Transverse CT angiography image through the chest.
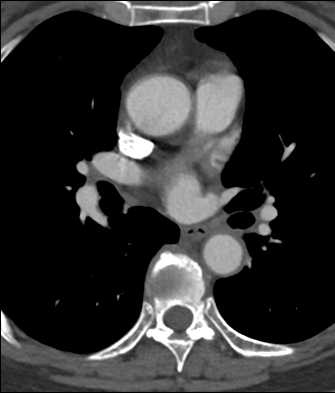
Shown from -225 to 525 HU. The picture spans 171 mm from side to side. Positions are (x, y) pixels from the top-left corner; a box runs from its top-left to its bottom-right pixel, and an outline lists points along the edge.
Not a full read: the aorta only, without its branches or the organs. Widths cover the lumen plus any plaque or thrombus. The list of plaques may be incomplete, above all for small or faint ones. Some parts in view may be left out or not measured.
FINDINGS
Proximal ascending aorta (124, 76)-(190, 138): no aneurysm, dissection or stenosis, diameter about 34 mm.
Descending aorta (200, 232)-(245, 277): not aneurysmal, dissected or narrowed, diameter about 24 mm. Contrast-filled lumen: outline (215, 236) (231, 237) (240, 248) (240, 258) (233, 269) (217, 271) (207, 262) (204, 252) (211, 238). Non-calcified plaque or thrombus: (241, 263).
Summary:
No aneurysm, dissection or stenosis here. Atherosclerosis, with non-calcified plaque or thrombus.